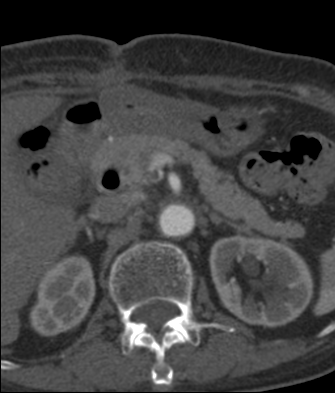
CT angiogram of the aorta, axial slice.
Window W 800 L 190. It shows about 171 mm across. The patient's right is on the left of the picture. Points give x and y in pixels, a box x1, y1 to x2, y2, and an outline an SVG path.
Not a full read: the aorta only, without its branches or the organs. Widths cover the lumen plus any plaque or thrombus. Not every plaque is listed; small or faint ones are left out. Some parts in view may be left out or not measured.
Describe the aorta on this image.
Aorta: x1=157 y1=206 x2=193 y2=237
- finding: not aneurysmal, dissected or narrowed
- size: measuring 20 by 16 mm